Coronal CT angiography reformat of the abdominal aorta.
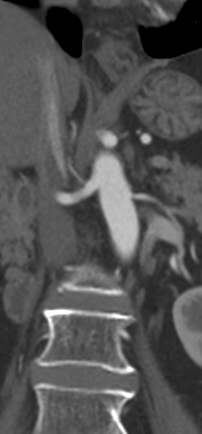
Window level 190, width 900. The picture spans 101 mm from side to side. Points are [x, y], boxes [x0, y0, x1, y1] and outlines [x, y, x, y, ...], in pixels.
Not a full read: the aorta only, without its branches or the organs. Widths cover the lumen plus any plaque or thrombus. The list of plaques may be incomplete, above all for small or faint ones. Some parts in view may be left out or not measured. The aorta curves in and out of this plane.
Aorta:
Abdominal aorta outline [97, 156, 115, 158, 130, 191, 130, 200, 136, 218, 136, 237, 134, 246, 128, 255, 120, 252, 113, 239, 101, 202, 100, 189, 90, 184]: single lumen, without aneurysm or stenosis, greatest width here about 14 mm.
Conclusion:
No aneurysm, dissection or stenosis here.